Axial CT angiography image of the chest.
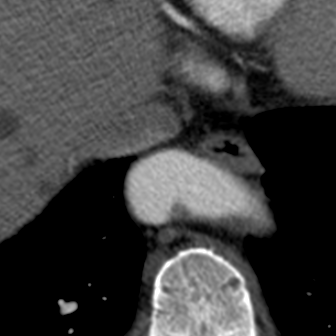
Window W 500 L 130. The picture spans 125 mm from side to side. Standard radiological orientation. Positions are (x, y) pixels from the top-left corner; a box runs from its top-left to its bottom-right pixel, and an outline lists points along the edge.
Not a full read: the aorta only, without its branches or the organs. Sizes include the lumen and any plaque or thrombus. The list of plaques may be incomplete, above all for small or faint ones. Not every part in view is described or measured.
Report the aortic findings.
[{"segment": "descending thoracic aorta", "location": "outline (169, 150) (184, 152) (222, 170) (253, 200) (253, 208) (249, 212) (210, 216) (192, 212) (183, 203) (174, 202) (160, 221) (142, 216) (134, 205) (131, 177) (144, 159)", "finding": "single lumen, without aneurysm or stenosis", "size": "cut lengthwise, about 19 mm wide"}]